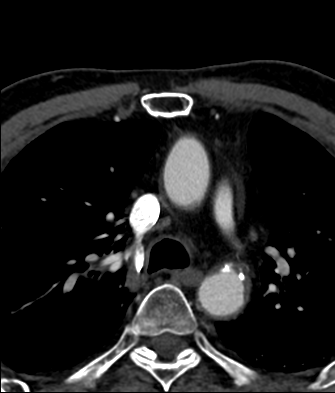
Axial CT angiogram image of the chest.
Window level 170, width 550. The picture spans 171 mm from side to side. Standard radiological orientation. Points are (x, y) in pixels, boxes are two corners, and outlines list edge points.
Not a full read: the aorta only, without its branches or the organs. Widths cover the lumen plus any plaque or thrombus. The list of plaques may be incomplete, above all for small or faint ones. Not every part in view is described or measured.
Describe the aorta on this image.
Ascending aorta (165, 139)-(207, 203): not aneurysmal, dissected or narrowed, about 22 mm wide, cut at a slant.
Descending thoracic aorta (193, 265)-(253, 321): single lumen, without aneurysm or stenosis, about 30 mm across. Contrast-filled lumen: (221, 294), about 260 HU. Non-calcified plaque or thrombus: (213, 270), on the right anterior side; (245, 272), on the left anterior side; (247, 297), along the left wall. Calcified plaque: (241, 276), on the left anterior side.